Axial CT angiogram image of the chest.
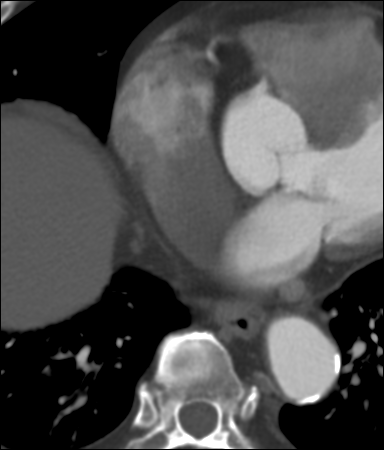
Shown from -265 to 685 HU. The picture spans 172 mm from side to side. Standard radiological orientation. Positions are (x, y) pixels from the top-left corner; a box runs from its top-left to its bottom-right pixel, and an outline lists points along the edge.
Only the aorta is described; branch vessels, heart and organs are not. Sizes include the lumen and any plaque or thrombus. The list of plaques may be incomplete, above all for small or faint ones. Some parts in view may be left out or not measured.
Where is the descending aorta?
(267, 317)-(339, 402).
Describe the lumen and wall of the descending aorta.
Patent lumen: near 420 HU. Wall calcification: (313, 398), on the posterior side; (337, 366), along the left wall.
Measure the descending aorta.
About 30 mm wide, cut at a slant.
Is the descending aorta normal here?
Single lumen, without aneurysm or stenosis.